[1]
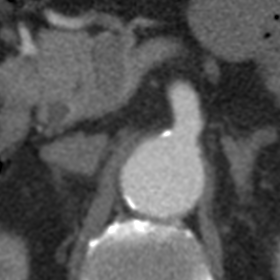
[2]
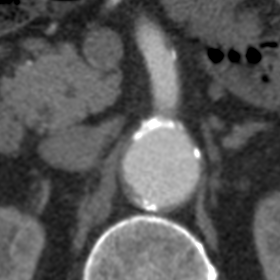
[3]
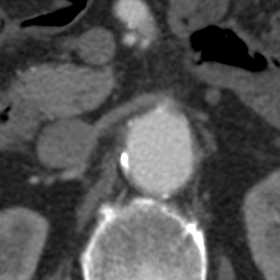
Consecutive axial CT angiogram images running from head to feet.
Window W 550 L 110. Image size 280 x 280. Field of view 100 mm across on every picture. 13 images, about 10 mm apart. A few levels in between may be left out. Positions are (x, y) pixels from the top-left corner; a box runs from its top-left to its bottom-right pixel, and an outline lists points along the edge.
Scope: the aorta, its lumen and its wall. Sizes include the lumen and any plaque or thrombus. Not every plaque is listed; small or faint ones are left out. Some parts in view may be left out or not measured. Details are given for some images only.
Image 1. Aorta outline (163, 130) (176, 130) (199, 147) (203, 186) (201, 194) (182, 213) (154, 217) (127, 204) (123, 198) (121, 175) (123, 166) (134, 151): mild dilatation, measuring 32 by 28 mm. Calcified plaque: (132, 205), on the right posterior side; (167, 133), on the anterior side.
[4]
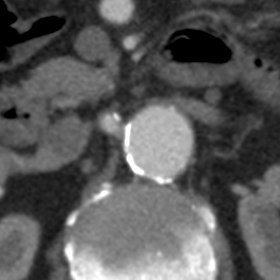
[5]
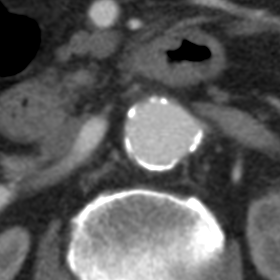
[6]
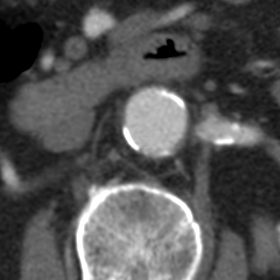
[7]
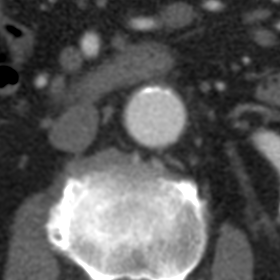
Image 5. Abdominal aorta outline (151, 96) (163, 96) (178, 105) (193, 118) (193, 126) (201, 134) (201, 141) (169, 170) (148, 170) (138, 164) (123, 145) (127, 113): mildly dilated, about 26 mm across. Patent lumen: (161, 132). Calcified plaque: (128, 144), along the right wall; (151, 167), along the posterior wall; (192, 148), on the left side.
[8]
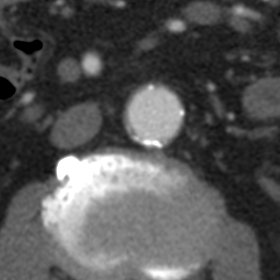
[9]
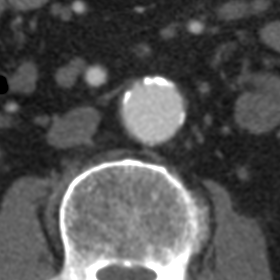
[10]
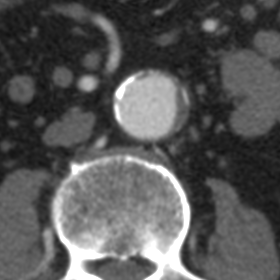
Image 8. Abdominal aorta outline (146, 87) (163, 88) (182, 105) (178, 127) (163, 146) (144, 144) (125, 128) (129, 105): no aneurysm, dissection or stenosis, measuring 21 by 19 mm. Calcified plaque: (156, 143), on the posterior side; (181, 112), along the left wall.
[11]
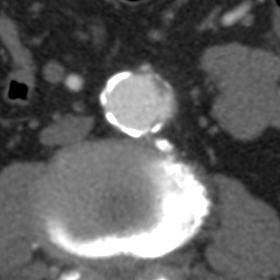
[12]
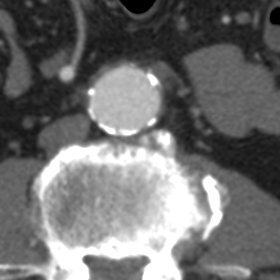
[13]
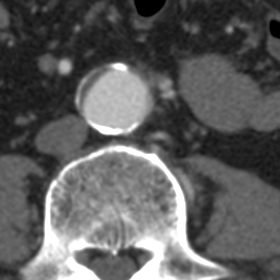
Image 12. Abdominal aorta outline (121, 66) (135, 66) (143, 72) (153, 73) (160, 80) (156, 119) (131, 136) (108, 132) (87, 111) (89, 91) (106, 72): mild dilatation, 27 x 24 mm. Patent lumen: (125, 97). Calcified plaque: (111, 131), along the posterior wall; (152, 121), on the left posterior side; (153, 80), on the left anterior side.
IMPRESSION
Mild dilatation of the aorta, seen from images 1 to 13. No dissection or stenosis on these images. Atherosclerosis, with calcified plaque and non-calcified plaque or thrombus.